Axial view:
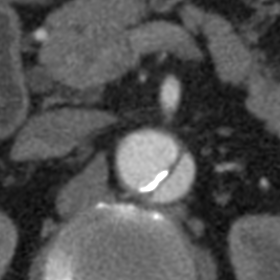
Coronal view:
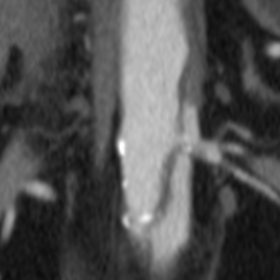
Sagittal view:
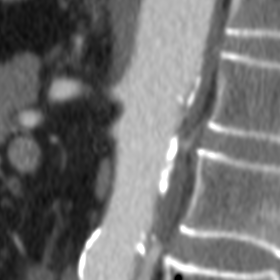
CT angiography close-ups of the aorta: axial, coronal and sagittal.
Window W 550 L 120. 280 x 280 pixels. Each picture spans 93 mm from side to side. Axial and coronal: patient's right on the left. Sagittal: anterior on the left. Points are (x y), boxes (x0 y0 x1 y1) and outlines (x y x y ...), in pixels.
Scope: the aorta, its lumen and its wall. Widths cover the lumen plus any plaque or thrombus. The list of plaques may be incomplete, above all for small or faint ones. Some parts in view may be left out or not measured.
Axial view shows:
Abdominal aorta: (118 131 192 201)
- finding: dissected, with a true and a false lumen
- size: measuring 26 by 21 mm
- true lumen: outline (143 131 166 135 175 144 177 153 173 161 162 163 147 181 138 181 131 188 120 173 118 156 128 137), on the right anterior side, about 250 HU
- false lumen: outline (184 155 192 161 192 178 187 187 169 201 153 201 154 190 174 173), on the left posterior side, about 220 HU
- calcified plaque: (151 186), on the posterior side
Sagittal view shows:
Aorta from the diaphragm to the abdominal part: outline (144 0 218 0 220 33 212 53 213 69 192 129 176 131 186 141 173 166 182 190 170 224 158 235 160 252 149 279 76 279 81 250 108 214 114 193 128 94 123 72 132 63)
- finding: dissected, though this cut is not the best view of it
- size: greatest width here about 26 mm
- true lumen: (169 45)
- false lumen: (153 255), about 190 HU
- non-calcified wall material: (166 212); (208 59)
- calcified plaque: (82 261); (141 248); (172 151)
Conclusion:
Dissection of the abdominal aorta. Dissection of the aorta is only partly shown here. Calcified plaque.